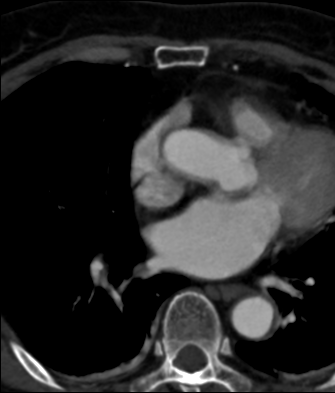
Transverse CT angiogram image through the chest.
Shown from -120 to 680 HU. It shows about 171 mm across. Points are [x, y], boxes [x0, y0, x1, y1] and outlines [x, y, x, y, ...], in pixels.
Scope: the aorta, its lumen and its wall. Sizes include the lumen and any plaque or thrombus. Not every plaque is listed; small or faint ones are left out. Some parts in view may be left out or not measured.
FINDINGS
Descending thoracic aorta [233, 296, 277, 337]: not aneurysmal, dissected or narrowed, measuring 24 by 22 mm. Non-calcified wall material: outline [274, 311, 277, 312, 277, 325, 266, 336], on the left side.
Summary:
No aneurysm, dissection or stenosis here. Atherosclerosis, with non-calcified plaque or thrombus.